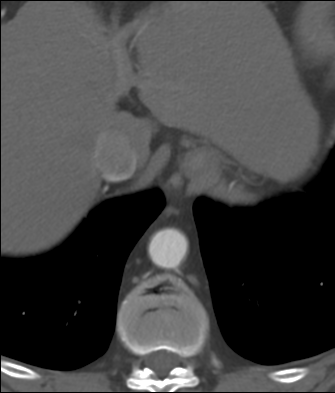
Axial CT angiogram image of the aorta.
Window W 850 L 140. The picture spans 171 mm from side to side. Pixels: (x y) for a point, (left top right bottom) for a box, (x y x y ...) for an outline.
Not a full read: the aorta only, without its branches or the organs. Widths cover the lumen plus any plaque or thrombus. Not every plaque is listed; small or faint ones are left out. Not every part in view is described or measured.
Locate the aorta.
Outline (165 231 177 232 185 242 184 253 175 266 160 265 153 259 151 253 153 239 160 232).
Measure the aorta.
About 18 mm across.
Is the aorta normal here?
No aneurysm, dissection or stenosis.
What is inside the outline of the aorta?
Patent lumen: about 320 HU.